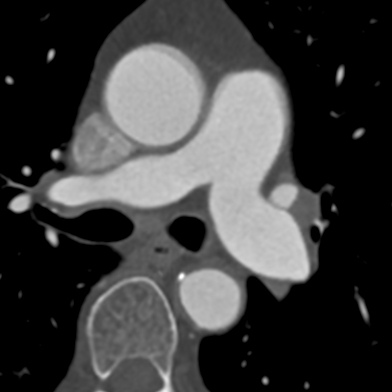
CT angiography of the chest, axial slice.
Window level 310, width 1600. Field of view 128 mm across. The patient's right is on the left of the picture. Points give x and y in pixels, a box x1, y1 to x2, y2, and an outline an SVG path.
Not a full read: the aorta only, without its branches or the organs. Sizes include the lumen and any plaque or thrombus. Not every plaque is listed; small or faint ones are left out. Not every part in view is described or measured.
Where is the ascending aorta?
x1=103 y1=43 x2=207 y2=149.
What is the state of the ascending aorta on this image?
No aneurysm, dissection or stenosis.
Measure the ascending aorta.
34 x 33 mm.
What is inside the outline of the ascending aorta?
Patent lumen: near 650 HU.
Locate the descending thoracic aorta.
x1=177 y1=269 x2=242 y2=329.
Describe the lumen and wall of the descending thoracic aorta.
Patent lumen: about 630 HU.
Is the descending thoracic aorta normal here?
Not aneurysmal, dissected or narrowed.
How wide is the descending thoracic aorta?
Measuring 23 by 20 mm.